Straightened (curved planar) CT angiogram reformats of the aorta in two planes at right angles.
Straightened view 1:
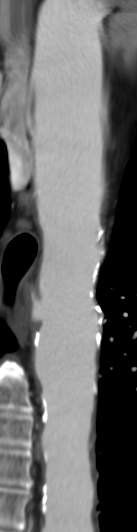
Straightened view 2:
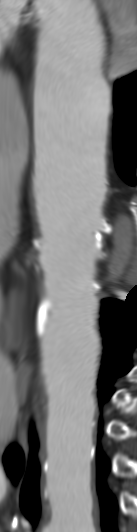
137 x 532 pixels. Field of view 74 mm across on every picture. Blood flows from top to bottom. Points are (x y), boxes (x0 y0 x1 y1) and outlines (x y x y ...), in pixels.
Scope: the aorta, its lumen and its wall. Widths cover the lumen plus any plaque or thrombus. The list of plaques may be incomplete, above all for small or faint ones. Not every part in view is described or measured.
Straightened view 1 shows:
Aorta from the ascending part to the descending thoracic part (32 0 105 531): borderline in width in the ascending part, below aneurysm size; no dissection or stenosis, greatest width here about 37 mm. Non-calcified wall material: outline (91 421 94 422 94 430 92 441 89 442 88 434); outline (91 449 95 455 93 481 91 481 89 474 88 451); (93 523). Calcified plaque: (37 338); (44 499); (45 417); (95 273); (98 338); (100 233).
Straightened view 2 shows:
Aorta from the ascending part to the descending thoracic part (30 0 112 531): mild dilatation in the ascending part, up to about 40 mm wide on this picture. Non-calcified wall material: (46 506); (92 476). Calcified plaque: (42 312); (92 452); (98 237).
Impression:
Borderline calibre of the ascending aorta. Mild dilatation of the ascending aorta. Calcified and non-calcified wall material.